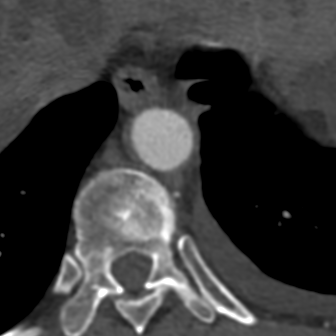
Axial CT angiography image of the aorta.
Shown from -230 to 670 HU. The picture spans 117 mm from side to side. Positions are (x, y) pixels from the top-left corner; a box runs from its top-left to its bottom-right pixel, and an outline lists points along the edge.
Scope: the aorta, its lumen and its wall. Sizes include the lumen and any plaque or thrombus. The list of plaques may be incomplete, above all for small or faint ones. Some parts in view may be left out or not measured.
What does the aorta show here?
[{"segment": "aorta", "location": "outline (149, 109) (173, 111) (192, 132) (189, 155) (174, 168) (150, 166) (133, 145) (133, 121)", "finding": "single lumen, without aneurysm or stenosis", "size": "about 21 mm across", "lumen": "about 360 HU"}]